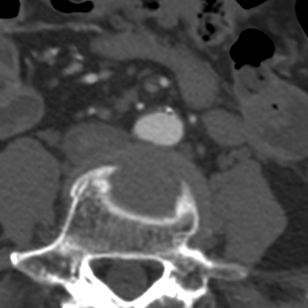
Transverse CT angiography image through the abdomen.
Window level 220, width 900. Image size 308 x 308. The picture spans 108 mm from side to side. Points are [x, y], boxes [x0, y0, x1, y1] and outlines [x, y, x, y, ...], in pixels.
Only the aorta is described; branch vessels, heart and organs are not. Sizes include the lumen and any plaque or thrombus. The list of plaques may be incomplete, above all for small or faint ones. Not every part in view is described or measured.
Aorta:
Abdominal aorta [138, 110, 181, 143]: no aneurysm, dissection or stenosis, short axis about 12 mm (oblique cut).
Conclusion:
No aneurysm, dissection or stenosis here.